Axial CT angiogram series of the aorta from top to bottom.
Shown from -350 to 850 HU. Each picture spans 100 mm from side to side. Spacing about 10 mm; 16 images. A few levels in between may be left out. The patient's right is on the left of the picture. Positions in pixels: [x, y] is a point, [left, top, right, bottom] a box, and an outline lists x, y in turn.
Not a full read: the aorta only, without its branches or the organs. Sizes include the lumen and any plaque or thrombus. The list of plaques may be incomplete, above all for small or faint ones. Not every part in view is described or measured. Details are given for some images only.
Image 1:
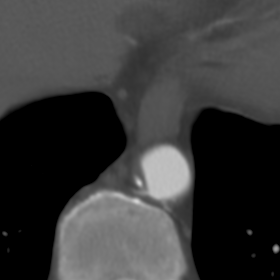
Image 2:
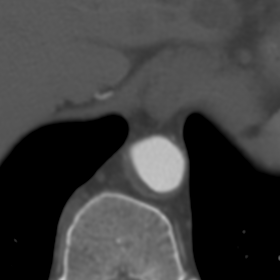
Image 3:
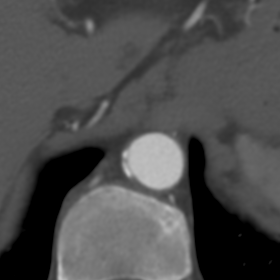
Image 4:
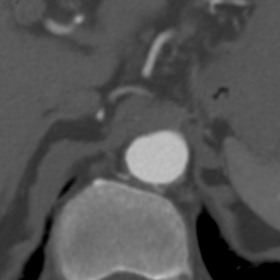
Image 4. Aorta outline [142, 135, 158, 135, 187, 149, 185, 168, 174, 181, 147, 183, 130, 172, 126, 151]: single lumen, without aneurysm or stenosis, short axis about 18 mm (oblique cut).
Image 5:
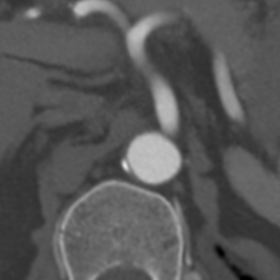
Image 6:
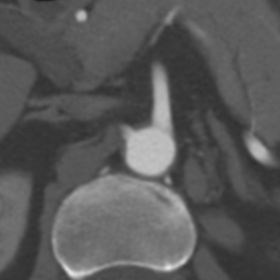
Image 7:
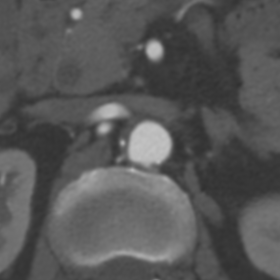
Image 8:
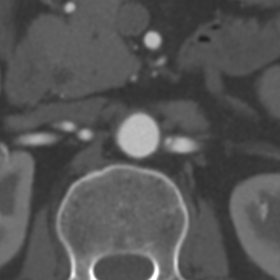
Image 8. Abdominal aorta outline [128, 109, 143, 111, 161, 134, 161, 143, 143, 157, 128, 155, 113, 136, 115, 120]: not aneurysmal, dissected or narrowed, 18 x 15 mm.
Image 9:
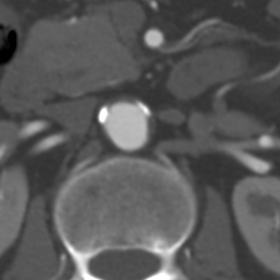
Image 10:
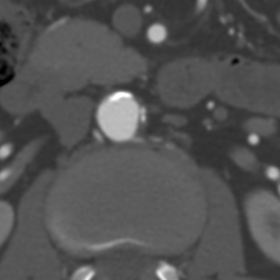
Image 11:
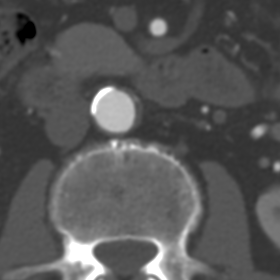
Image 10. Abdominal aorta outline [114, 88, 126, 88, 147, 109, 146, 130, 136, 138, 113, 140, 98, 123, 98, 107]: not aneurysmal, dissected or narrowed, diameter about 19 mm. Patent lumen: [118, 118]. Non-calcified plaque or thrombus: [141, 128], on the left posterior side. Calcified plaque: [120, 94], along the anterior wall.
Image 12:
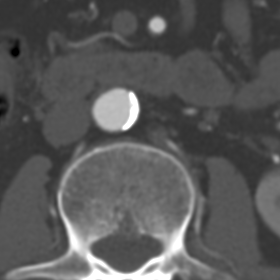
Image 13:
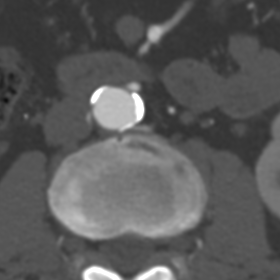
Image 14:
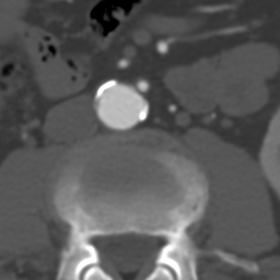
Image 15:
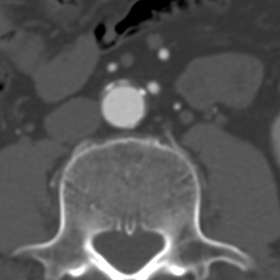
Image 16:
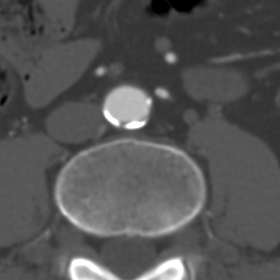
Image 15. Abdominal aorta outline [126, 79, 134, 79, 146, 89, 146, 109, 132, 127, 117, 127, 102, 114, 102, 100, 109, 83]: not aneurysmal, dissected or narrowed, measuring 18 by 16 mm.
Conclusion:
No aneurysm, dissection or stenosis on these images. Atherosclerosis, with calcified plaque and non-calcified plaque or thrombus.